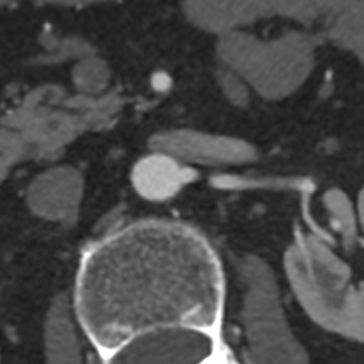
Transverse CT angiography image through the abdomen.
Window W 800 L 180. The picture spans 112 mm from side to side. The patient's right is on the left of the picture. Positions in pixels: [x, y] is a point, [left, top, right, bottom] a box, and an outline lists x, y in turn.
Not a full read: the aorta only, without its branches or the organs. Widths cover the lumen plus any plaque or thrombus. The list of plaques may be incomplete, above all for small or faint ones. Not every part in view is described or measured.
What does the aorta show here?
Abdominal aorta [132, 154, 183, 199]: no aneurysm, dissection or stenosis, about 15 mm across.